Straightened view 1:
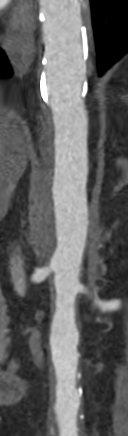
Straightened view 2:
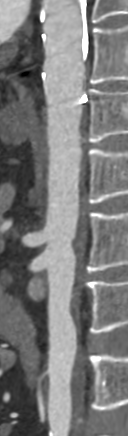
CT angiogram: the aorta straightened along its center line, two perpendicular views.
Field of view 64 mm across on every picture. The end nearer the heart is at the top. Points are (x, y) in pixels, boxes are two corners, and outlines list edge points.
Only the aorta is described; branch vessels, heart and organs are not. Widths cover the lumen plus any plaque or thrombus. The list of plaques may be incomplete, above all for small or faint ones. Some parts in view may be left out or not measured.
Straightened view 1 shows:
Aorta from the descending thoracic part to the abdominal part (38, 0)-(91, 435): not aneurysmal, dissected or narrowed, up to about 22 mm wide on this picture. Contrast-filled lumen: outline (41, 0) (80, 3) (86, 69) (81, 98) (87, 224) (77, 275) (81, 288) (73, 303) (77, 435) (60, 435) (55, 411) (50, 343) (56, 273) (47, 268) (58, 246) (56, 130) (47, 102). Non-calcified plaque or thrombus: outline (45, 104) (48, 104) (52, 110) (55, 130) (52, 198) (57, 237) (57, 246) (47, 267) (45, 260) (48, 252) (44, 245) (46, 238) (42, 232) (45, 224) (42, 212) (45, 198) (43, 183) (38, 179) (39, 169) (44, 161) (40, 151) (40, 132) (43, 122) (41, 106); outline (50, 362) (53, 363) (56, 379) (54, 411) (57, 415) (55, 418) (59, 435) (47, 435) (50, 419) (48, 414); outline (82, 0) (87, 0) (85, 3) (89, 9) (88, 18) (91, 21) (91, 27) (87, 30) (84, 28) (86, 21) (81, 19) (80, 14). Calcified plaque: (80, 391).
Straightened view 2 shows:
Aorta from the descending thoracic part to the abdominal part (40, 0)-(90, 435): no aneurysm, dissection or stenosis, greatest width here about 21 mm. Contrast-filled lumen: (64, 57). Non-calcified plaque or thrombus: (76, 393); (78, 243). Calcified plaque: (51, 435).
Impression:
No aneurysm, dissection or stenosis here. Atherosclerosis, with calcified plaque and non-calcified plaque or thrombus.